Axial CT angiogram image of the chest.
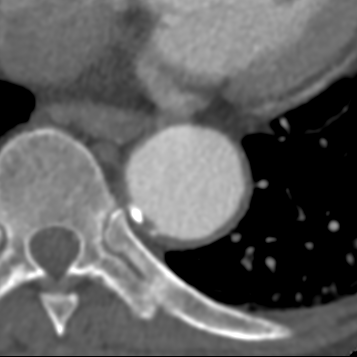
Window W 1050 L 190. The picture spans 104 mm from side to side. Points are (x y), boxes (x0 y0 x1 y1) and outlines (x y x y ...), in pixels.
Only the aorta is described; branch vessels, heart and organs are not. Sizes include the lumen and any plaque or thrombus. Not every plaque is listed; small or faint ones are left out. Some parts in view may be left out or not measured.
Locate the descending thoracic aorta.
(125 125 244 241).
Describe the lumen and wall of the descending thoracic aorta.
Contrast-filled lumen: about 420 HU. Wall calcification: (136 215), on the right posterior side.
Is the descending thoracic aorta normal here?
Dilated; no dissection or stenosis.
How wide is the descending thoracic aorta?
Diameter about 35 mm.